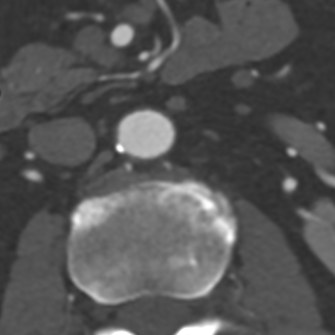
Axial CT angiogram image of the abdomen.
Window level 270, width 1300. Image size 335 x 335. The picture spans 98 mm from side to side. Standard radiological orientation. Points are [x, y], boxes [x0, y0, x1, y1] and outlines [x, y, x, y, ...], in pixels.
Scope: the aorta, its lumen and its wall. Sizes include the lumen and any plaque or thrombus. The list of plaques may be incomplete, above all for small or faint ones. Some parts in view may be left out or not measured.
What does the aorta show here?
Abdominal aorta [118, 112, 173, 155]: not aneurysmal, dissected or narrowed, about 13 mm wide, cut at a slant. Contrast-filled lumen: near 540 HU.